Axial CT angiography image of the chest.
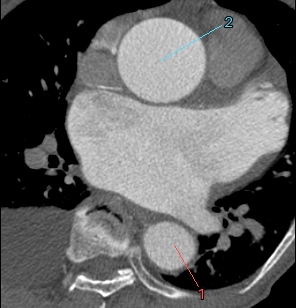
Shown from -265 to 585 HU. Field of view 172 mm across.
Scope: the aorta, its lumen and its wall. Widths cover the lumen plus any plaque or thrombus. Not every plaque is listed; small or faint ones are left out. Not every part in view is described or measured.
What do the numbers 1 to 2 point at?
1. Contrast-filled lumen of the descending thoracic aorta.
2. Contrast-filled lumen of the proximal ascending aorta.
Aneurysm of the proximal ascending aorta.